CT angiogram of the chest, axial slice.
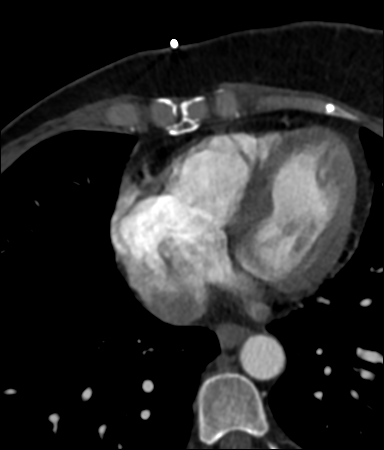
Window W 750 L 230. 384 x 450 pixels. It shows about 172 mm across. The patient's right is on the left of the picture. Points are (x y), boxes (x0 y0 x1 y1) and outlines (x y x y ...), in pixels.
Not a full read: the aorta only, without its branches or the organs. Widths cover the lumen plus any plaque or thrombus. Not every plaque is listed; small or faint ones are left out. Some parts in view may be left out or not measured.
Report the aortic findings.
Descending thoracic aorta outline (252 336 271 338 281 348 282 367 275 375 258 378 243 368 242 349): normal, measuring 20 by 18 mm.